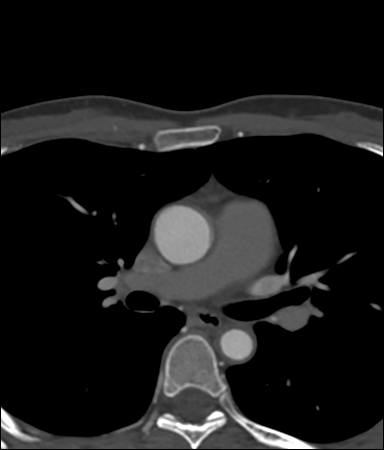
Axial CT angiography image of the chest.
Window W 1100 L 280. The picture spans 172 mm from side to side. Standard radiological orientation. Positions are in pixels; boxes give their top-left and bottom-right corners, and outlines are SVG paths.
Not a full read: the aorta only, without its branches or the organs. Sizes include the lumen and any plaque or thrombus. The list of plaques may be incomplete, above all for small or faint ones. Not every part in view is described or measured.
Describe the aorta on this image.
[{"segment": "ascending aorta", "location": "x1=155 y1=206 x2=209 y2=263", "finding": "no aneurysm, dissection or stenosis", "size": "diameter about 25 mm"},
{"segment": "descending aorta", "location": "x1=221 y1=330 x2=251 y2=359", "finding": "not aneurysmal, dissected or narrowed", "size": "14 x 13 mm"}]